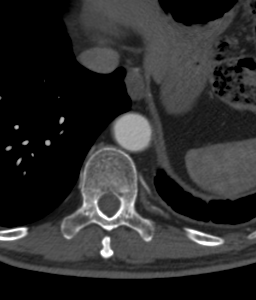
CT angiography of the chest, axial slice.
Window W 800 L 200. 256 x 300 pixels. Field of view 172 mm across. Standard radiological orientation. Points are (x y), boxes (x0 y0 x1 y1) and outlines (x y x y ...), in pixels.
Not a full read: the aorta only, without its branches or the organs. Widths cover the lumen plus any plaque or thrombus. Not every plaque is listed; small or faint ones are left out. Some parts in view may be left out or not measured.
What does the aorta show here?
Descending thoracic aorta: outline (126 113 132 113 143 117 153 127 153 141 143 151 129 151 119 146 112 138 112 124 119 116)
- finding: not aneurysmal, dissected or narrowed
- size: 30 x 26 mm
- lumen: about 320 HU